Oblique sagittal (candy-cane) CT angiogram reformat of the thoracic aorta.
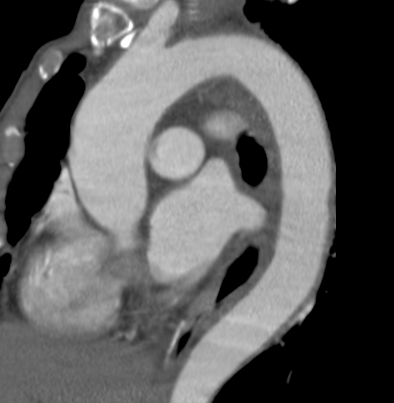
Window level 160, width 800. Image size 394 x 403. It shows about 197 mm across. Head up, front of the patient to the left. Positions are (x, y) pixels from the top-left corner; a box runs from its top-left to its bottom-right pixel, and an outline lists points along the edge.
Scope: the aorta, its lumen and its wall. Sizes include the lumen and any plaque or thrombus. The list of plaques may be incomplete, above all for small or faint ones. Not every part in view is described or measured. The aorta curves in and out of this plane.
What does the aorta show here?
Aorta from the ascending part to the descending thoracic part: (69, 36)-(337, 402)
- finding: wider than usual in the arch
- size: up to about 37 mm wide on this picture
- non-calcified plaque or thrombus: outline (276, 144) (279, 146) (281, 158) (282, 192) (278, 191); (281, 202); outline (329, 154) (334, 159) (334, 192) (337, 194) (336, 236) (329, 239) (330, 259) (326, 265) (319, 267) (328, 220) (327, 198) (331, 182)